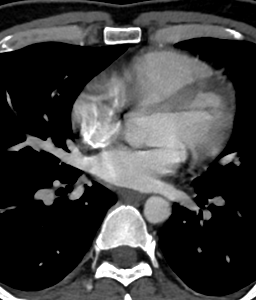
Axial CT angiogram image of the chest.
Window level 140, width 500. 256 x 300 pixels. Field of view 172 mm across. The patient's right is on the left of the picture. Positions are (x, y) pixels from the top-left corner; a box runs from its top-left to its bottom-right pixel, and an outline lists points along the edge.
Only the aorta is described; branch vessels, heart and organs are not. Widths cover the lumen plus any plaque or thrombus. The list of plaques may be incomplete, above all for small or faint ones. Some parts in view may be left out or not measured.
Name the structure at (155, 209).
Patent lumen of the descending thoracic aorta.
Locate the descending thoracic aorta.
(145, 197)-(167, 221).
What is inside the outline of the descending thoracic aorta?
Patent lumen: about 220 HU.
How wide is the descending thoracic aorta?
About 16 mm across.
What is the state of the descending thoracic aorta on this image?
Normal.